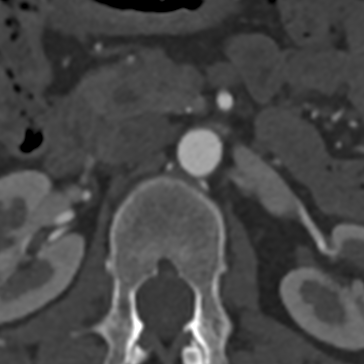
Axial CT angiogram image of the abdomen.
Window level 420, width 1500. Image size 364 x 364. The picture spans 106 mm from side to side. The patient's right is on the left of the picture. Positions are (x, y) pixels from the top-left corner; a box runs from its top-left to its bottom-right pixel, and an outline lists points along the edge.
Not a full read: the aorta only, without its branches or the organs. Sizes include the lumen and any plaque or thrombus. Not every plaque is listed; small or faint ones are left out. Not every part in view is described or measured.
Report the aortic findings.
Abdominal aorta (179, 129)-(222, 176): normal, about 14 mm across. Patent lumen: about 630 HU.